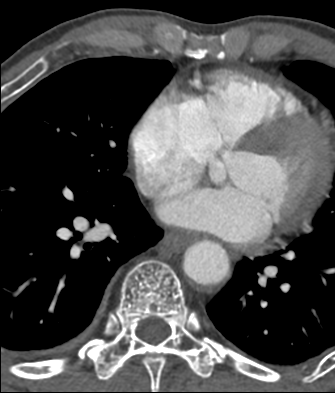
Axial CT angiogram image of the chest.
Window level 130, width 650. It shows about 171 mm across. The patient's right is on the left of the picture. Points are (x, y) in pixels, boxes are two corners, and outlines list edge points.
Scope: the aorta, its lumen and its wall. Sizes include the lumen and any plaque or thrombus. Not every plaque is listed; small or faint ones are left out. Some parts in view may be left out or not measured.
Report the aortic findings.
Descending thoracic aorta: (183, 241)-(228, 287)
- finding: not aneurysmal, dissected or narrowed
- size: 24 x 23 mm